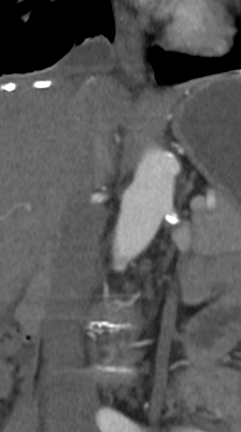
Coronal CT angiography reformat of the abdominal aorta.
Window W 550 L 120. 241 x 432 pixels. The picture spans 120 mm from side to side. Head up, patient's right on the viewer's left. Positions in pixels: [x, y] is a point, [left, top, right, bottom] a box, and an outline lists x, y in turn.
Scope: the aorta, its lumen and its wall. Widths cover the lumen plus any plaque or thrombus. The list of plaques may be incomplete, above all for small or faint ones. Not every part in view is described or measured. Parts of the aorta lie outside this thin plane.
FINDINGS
Abdominal aorta outline [149, 147, 168, 149, 177, 159, 179, 170, 173, 182, 172, 208, 164, 218, 160, 219, 147, 245, 133, 258, 123, 264, 116, 264, 118, 260, 115, 258, 114, 239, 123, 193, 133, 183, 141, 155]: not aneurysmal, dissected or narrowed, greatest width here about 23 mm.
IMPRESSION
No aneurysm, dissection or stenosis here.